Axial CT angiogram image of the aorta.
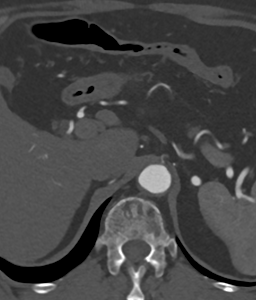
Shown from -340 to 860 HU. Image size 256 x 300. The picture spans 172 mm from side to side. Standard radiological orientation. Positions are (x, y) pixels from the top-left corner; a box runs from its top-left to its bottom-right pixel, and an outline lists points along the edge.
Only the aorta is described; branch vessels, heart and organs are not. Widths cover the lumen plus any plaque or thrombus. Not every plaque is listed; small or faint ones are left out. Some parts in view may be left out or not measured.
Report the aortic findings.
Aorta outline (151, 165) (161, 165) (169, 174) (169, 185) (162, 191) (150, 191) (139, 182) (141, 173): no aneurysm, dissection or stenosis, measuring 21 by 19 mm.